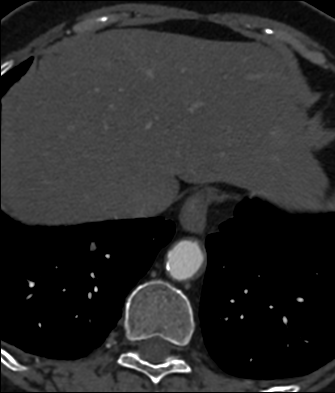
CT angiogram of the chest, axial slice.
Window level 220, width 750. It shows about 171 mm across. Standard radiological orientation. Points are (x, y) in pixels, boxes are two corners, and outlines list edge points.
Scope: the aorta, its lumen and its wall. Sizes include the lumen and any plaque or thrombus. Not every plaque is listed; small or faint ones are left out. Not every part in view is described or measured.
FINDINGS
Descending aorta (165, 237)-(206, 282): single lumen, without aneurysm or stenosis, 23 x 22 mm. Contrast-filled lumen: (185, 259). Non-calcified plaque or thrombus: outline (203, 261) (206, 262) (203, 272) (193, 279) (193, 275), on the left posterior side. Wall calcification: (168, 267), on the right side.
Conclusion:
No aneurysm, dissection or stenosis here. Atherosclerosis, with calcified plaque and non-calcified plaque or thrombus.